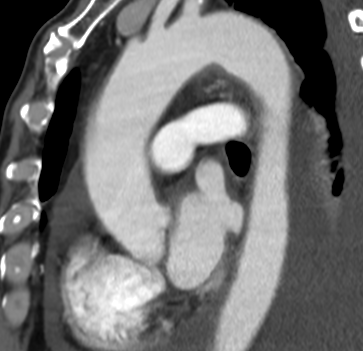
CT angiogram, oblique sagittal view along the aortic arch.
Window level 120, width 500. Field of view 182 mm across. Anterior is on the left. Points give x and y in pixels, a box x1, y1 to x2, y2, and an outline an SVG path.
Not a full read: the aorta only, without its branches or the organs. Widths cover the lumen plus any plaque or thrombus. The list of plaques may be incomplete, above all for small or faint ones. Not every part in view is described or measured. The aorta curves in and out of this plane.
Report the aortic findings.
Aorta from the ascending part to the descending thoracic part outline M221 12L265 30L289 78L281 264L269 304L242 350H218V333L250 231L266 136L264 98L222 64H203L175 90L144 139L155 204H94L87 181L98 108L127 47L140 45L153 30Z: single lumen, without dissection or stenosis; this cut does not show the true width, up to about 31 mm wide on this picture.